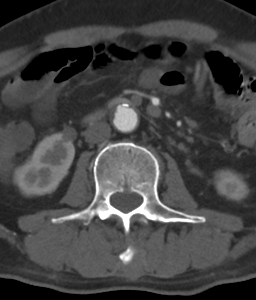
Transverse CT angiography image through the abdomen.
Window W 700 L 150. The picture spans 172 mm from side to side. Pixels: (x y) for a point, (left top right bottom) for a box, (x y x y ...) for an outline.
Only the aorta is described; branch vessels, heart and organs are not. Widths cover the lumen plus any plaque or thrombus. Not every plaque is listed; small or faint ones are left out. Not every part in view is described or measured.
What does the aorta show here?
Abdominal aorta (110 106 136 130): single lumen, without aneurysm or stenosis, about 18 mm across. Contrast-filled lumen: outline (120 107 129 108 136 114 136 122 129 130 121 130 114 123 115 114), near 320 HU. Non-calcified wall material: (112 113), on the right side.